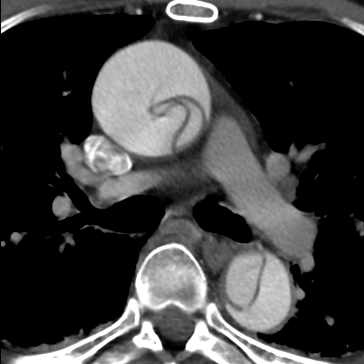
CT angiography of the chest, axial slice.
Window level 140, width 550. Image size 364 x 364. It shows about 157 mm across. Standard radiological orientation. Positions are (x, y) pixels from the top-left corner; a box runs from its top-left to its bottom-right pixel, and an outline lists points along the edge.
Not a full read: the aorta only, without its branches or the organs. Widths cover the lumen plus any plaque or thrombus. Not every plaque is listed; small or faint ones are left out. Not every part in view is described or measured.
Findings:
Ascending aorta (92, 41)-(209, 156): aneurysm with dissection, about 49 mm across. True lumen: outline (190, 105) (198, 108) (200, 112) (200, 126) (189, 140) (180, 145) (178, 139) (192, 113), on the left posterior side, about 230 HU. False lumen: (139, 78), around most of the circumference, about 260 HU.
Descending thoracic aorta (226, 255)-(290, 330): dissection, measuring 34 by 28 mm. True lumen: outline (244, 255) (259, 255) (262, 258) (256, 288) (250, 301) (241, 306) (227, 294) (226, 280) (232, 261), along the right anterior wall, about 240 HU. False lumen: outline (266, 255) (273, 255) (284, 267) (289, 280) (290, 303) (286, 315) (273, 327) (252, 330) (240, 324) (230, 314) (227, 305) (240, 312) (244, 306) (252, 305) (260, 289) (265, 289) (260, 286) (260, 280), on the left posterior side, near 280 HU.
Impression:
Aneurysm with dissection of the ascending aorta. Dissection of the descending thoracic aorta. The ascending aorta is involved: Stanford type A.